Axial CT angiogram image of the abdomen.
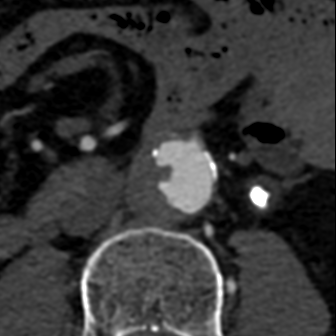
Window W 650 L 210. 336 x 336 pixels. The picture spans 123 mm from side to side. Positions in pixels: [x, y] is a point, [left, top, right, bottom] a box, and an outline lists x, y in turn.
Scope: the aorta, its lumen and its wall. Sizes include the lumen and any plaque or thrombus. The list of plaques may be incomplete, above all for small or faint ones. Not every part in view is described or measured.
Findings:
Abdominal aorta outline [159, 134, 192, 139, 216, 167, 216, 184, 204, 204, 173, 224, 145, 221, 134, 210, 126, 189, 126, 175, 139, 149]: dissection, about 33 mm across. True lumen: [191, 183], along the left wall. Non-calcified wall material: outline [159, 134, 181, 137, 150, 150, 147, 160, 148, 165, 153, 162, 173, 167, 171, 178, 162, 180, 158, 187, 174, 207, 189, 213, 173, 224, 145, 221, 134, 210, 126, 189, 126, 175, 139, 149], on the right side. Wall calcification: [155, 152], on the right anterior side; [212, 165], along the left wall.
IMPRESSION
Dissection of the abdominal aorta. Calcified plaque.